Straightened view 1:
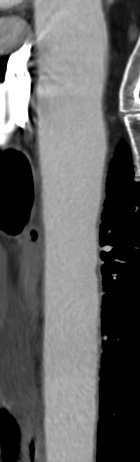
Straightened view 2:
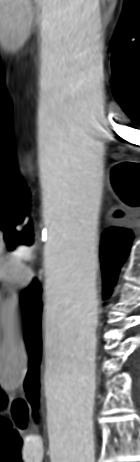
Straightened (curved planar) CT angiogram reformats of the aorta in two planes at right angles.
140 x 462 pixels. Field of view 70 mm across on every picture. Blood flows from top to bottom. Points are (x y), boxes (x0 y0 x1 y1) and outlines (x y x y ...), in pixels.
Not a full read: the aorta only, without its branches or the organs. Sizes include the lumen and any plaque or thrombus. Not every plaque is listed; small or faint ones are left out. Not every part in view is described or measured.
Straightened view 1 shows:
Aorta from the ascending part to the descending thoracic part (34 0 106 461): not aneurysmal, dissected or narrowed, up to about 32 mm wide on this picture.
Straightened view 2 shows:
Aorta from the ascending part to the descending thoracic part (36 0 109 461): single lumen, without aneurysm or stenosis, up to about 33 mm wide on this picture. Non-calcified plaque or thrombus: (46 442); (47 458). Wall calcification: (44 232).
IMPRESSION
No aneurysm, dissection or stenosis here. Atherosclerosis, with calcified and non-calcified wall material.